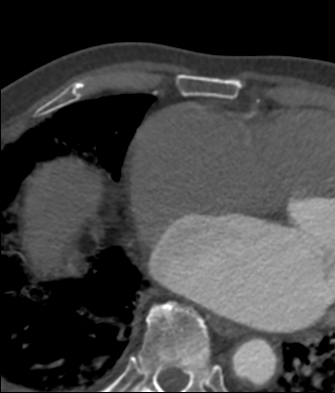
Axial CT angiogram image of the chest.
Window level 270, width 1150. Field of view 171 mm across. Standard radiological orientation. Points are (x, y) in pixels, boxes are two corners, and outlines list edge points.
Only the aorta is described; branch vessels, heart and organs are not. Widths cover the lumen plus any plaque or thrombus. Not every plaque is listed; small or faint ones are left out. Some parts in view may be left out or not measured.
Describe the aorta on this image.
Descending thoracic aorta: outline (253, 338) (263, 339) (275, 355) (273, 375) (262, 384) (254, 384) (248, 379) (240, 378) (233, 370) (232, 356) (243, 343)
- finding: single lumen, without aneurysm or stenosis
- size: about 23 mm across
- patent lumen: about 460 HU